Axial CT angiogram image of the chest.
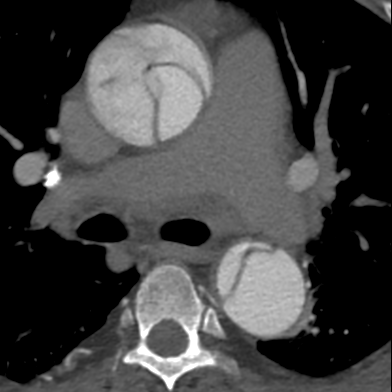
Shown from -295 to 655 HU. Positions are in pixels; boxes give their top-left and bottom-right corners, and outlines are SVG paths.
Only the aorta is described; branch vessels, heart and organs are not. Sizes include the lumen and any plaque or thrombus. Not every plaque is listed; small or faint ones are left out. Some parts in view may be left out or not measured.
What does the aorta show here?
[{"segment": "ascending aorta", "location": "outline M150 24L181 31L204 52L212 66V94L202 104L191 124L179 134L156 140L149 146H138L108 131L92 112V104L88 100V68L94 52L115 31Z", "finding": "dissection", "true lumen": "outline M173 66L181 67L193 77L204 98L202 108L191 124L176 136L164 140L160 138L156 128L158 100L154 97V85L160 71Z, on the left posterior side", "false lumen": "(x=125, y=107), near 320 HU"},
{"segment": "descending aorta", "location": "outline M241 241L266 243L274 249H281L298 264H302V277L310 285L308 296L313 303L302 329L289 336L252 334L237 325L214 300L218 266L228 249Z", "finding": "dissected, with a true and a false lumen", "true lumen": "(x=228, y=270), on the right anterior side", "false lumen": "(x=269, y=296), near 380 HU", "non-calcified wall material": "outline M306 297L313 304L304 327L298 331L296 329L289 336L284 334V330L295 324L303 312Z, on the left posterior side"}]
Stanford type A dissection, since it involves the ascending aorta.